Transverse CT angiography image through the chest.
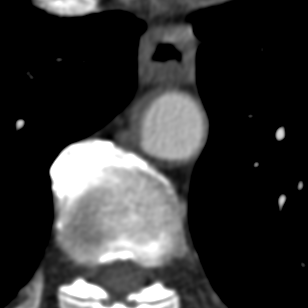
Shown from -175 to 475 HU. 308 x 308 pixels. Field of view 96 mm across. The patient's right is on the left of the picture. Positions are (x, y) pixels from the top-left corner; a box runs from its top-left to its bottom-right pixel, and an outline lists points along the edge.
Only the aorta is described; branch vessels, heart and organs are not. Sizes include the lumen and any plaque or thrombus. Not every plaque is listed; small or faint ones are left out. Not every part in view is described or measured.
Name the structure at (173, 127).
Contrast-filled lumen of the descending thoracic aorta.
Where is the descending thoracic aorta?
Outline (160, 88) (184, 92) (200, 110) (202, 136) (186, 158) (154, 156) (134, 136) (132, 116) (136, 105) (149, 92).
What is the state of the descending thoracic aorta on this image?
Single lumen, without aneurysm or stenosis.
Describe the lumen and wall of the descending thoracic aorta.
Contrast-filled lumen: outline (165, 94) (186, 96) (202, 118) (200, 142) (186, 158) (164, 158) (142, 146) (145, 116), about 260 HU. Non-calcified wall material: outline (160, 88) (167, 91) (146, 112) (138, 140) (132, 130) (136, 105) (149, 92), along the right anterior wall, near 50 HU.
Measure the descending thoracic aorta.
About 22 mm across.